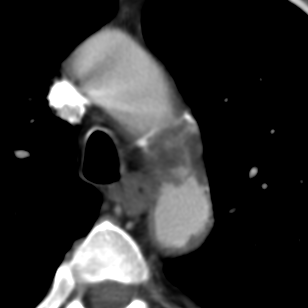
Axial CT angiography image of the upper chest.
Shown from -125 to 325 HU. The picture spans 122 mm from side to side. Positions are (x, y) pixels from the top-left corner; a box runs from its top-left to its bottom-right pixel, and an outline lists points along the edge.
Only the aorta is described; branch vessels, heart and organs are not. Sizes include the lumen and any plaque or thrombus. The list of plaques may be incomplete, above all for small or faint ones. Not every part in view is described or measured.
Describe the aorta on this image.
Aortic arch outline (111, 27) (122, 27) (150, 50) (198, 123) (211, 223) (208, 234) (180, 254) (169, 254) (153, 245) (146, 225) (146, 207) (177, 178) (182, 165) (177, 130) (165, 123) (150, 137) (141, 138) (126, 121) (92, 101) (66, 73) (66, 57): not aneurysmal, dissected or narrowed, seen along its length, about 30 mm in width. Contrast-filled lumen: outline (106, 29) (119, 31) (130, 38) (159, 69) (167, 89) (165, 95) (170, 107) (170, 118) (150, 137) (143, 138) (144, 133) (138, 128) (117, 118) (87, 96) (82, 87) (97, 74) (96, 69) (82, 77) (75, 72) (73, 65) (79, 49); outline (190, 177) (206, 192) (208, 219) (198, 233) (192, 233) (187, 238) (184, 245) (177, 247) (172, 243) (165, 246) (156, 236) (155, 212) (161, 189) (166, 184) (177, 188). Non-calcified wall material: outline (75, 50) (78, 52) (72, 65) (74, 72) (80, 78) (90, 72) (94, 73) (81, 88) (76, 87) (66, 73) (66, 57); outline (151, 202) (157, 202) (154, 212) (155, 236) (164, 245) (164, 250) (148, 240) (146, 207); outline (119, 27) (135, 36) (150, 50) (179, 92) (187, 110) (181, 118) (191, 125) (189, 128) (198, 137) (204, 175) (200, 186) (192, 176) (185, 176) (188, 170) (183, 167) (180, 136) (171, 119) (171, 107) (166, 95) (168, 89) (160, 68) (130, 37) (118, 30).